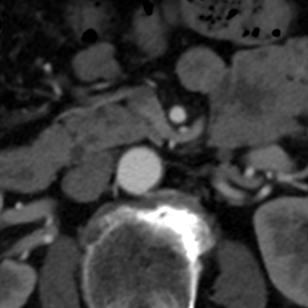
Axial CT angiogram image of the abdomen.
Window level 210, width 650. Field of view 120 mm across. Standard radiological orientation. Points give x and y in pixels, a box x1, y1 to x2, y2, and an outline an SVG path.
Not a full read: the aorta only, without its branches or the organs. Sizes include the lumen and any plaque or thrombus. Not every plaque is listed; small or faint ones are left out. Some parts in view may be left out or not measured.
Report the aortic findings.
Abdominal aorta x1=119 y1=150 x2=159 y2=190: no aneurysm, dissection or stenosis, diameter about 16 mm.